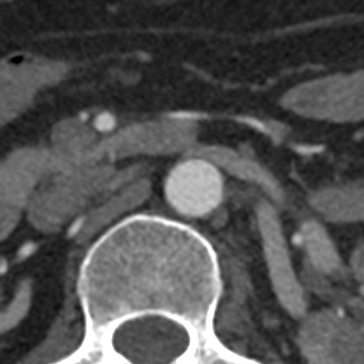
Transverse CT angiography image through the abdomen.
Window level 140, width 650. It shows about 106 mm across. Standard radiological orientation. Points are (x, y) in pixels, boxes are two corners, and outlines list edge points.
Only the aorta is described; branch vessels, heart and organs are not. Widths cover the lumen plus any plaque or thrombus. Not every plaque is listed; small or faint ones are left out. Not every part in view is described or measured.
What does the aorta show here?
[{"segment": "abdominal aorta", "location": "(168, 162)-(220, 216)", "finding": "unremarkable", "size": "measuring 16 by 16 mm"}]